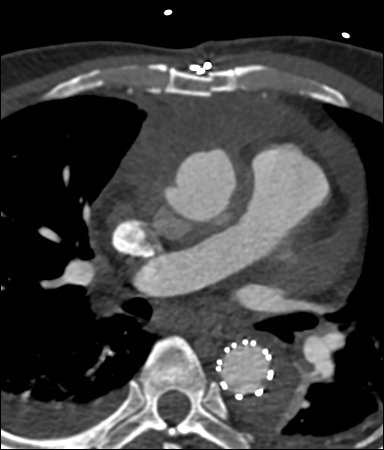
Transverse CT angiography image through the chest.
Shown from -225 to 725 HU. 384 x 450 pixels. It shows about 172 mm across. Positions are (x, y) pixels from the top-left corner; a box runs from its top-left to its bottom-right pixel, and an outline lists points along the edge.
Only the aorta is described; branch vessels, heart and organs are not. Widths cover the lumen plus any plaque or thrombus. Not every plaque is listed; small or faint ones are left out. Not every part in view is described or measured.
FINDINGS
Ascending aorta outline (214, 149) (221, 149) (228, 156) (236, 180) (228, 203) (228, 218) (224, 222) (192, 221) (174, 210) (185, 160) (192, 153): no aneurysm, dissection or stenosis, about 26 mm wide, cut at a slant.
Descending aorta outline (252, 333) (261, 333) (278, 339) (290, 351) (296, 368) (296, 383) (290, 399) (271, 417) (261, 422) (249, 422) (240, 417) (227, 403) (218, 380) (218, 370) (224, 363) (224, 351) (236, 339): dissection, measuring 40 by 34 mm. True lumen: outline (240, 345) (258, 345) (264, 358) (269, 360) (266, 377) (254, 387) (254, 392) (229, 390) (219, 374) (224, 370) (225, 354), on the right anterior side, near 370 HU. Non-calcified plaque or thrombus: (266, 406), along the left posterior wall, about 50 HU. Bright stent struts ring the lumen.
Summary:
Dissection of the descending aorta.